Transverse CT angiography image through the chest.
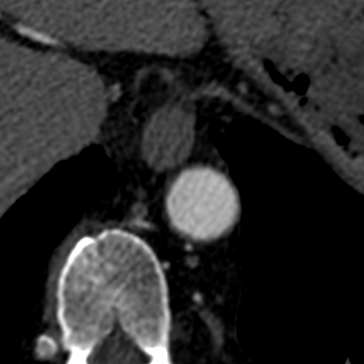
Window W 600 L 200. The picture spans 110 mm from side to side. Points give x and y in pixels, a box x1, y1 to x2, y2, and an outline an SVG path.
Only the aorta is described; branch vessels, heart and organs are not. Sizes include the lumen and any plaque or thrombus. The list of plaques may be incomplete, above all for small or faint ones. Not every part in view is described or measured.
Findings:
Descending aorta x1=168 y1=170 x2=233 y2=235: single lumen, without aneurysm or stenosis, measuring 20 by 20 mm.
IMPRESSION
No aneurysm, dissection or stenosis here.